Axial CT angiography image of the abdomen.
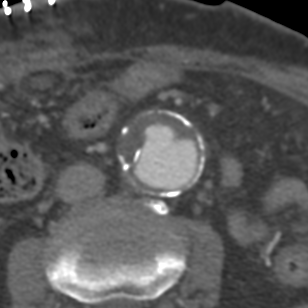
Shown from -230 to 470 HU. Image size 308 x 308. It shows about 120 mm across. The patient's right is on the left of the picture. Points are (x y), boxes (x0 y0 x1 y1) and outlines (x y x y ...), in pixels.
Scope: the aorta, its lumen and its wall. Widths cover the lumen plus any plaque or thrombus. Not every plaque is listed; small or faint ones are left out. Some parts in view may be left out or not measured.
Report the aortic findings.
Abdominal aorta (120 109 205 198): aneurysm, diameter about 34 mm. Lumen: outline (151 126 166 126 172 132 174 142 193 142 196 152 194 173 185 184 173 190 148 184 135 173 140 149 147 141 145 130). Non-calcified wall material: outline (151 109 163 109 165 116 193 127 198 142 195 147 189 139 174 141 166 125 144 130 146 141 132 158 134 173 144 183 163 189 155 194 145 192 130 178 127 173 132 165 120 151 121 135 130 132 129 122), on the right anterior side, about 30 HU. Calcified plaque: (124 130), on the right anterior side; (125 167), along the right wall; (137 154), along the right wall; (171 194), along the posterior wall; (186 122), on the left anterior side.